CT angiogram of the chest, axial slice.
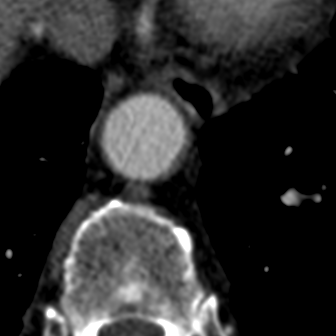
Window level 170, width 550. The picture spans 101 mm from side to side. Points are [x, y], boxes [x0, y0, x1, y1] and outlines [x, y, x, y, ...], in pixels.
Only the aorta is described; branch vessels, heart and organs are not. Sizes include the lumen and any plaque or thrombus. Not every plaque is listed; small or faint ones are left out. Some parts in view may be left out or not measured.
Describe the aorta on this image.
Descending aorta outline [140, 93, 168, 100, 186, 129, 186, 143, 170, 168, 152, 179, 127, 177, 109, 161, 102, 145, 109, 113]: single lumen, without aneurysm or stenosis, about 25 mm across.